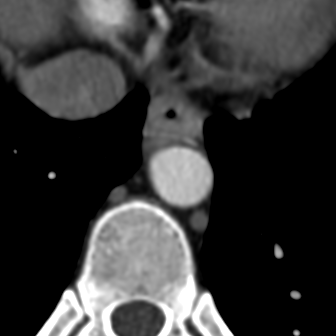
Axial CT angiogram image of the chest.
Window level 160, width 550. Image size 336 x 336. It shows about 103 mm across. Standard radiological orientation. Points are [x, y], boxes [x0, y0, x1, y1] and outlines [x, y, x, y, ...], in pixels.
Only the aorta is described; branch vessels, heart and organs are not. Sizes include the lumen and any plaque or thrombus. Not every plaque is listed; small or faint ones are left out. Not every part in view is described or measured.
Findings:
Descending thoracic aorta [151, 147, 211, 205]: unremarkable, diameter about 19 mm.
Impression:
Normal aorta here.